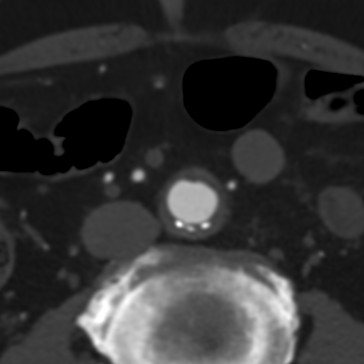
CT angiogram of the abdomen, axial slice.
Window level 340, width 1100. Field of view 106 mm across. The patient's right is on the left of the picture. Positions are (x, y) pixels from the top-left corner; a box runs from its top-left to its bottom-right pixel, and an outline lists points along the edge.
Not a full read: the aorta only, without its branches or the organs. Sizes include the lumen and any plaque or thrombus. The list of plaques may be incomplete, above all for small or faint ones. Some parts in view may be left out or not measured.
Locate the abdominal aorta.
Outline (185, 170) (210, 175) (226, 198) (222, 224) (201, 238) (176, 234) (163, 222) (159, 211) (163, 185).
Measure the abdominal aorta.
Diameter about 20 mm.
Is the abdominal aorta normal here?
Single lumen, without aneurysm or stenosis.
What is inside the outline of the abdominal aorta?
Patent lumen: (192, 201). Non-calcified wall material: (167, 219), on the right posterior side; outline (185, 170) (210, 175) (222, 187) (226, 213) (218, 227) (211, 219) (220, 204) (216, 189) (201, 179) (185, 179), along the left anterior wall.